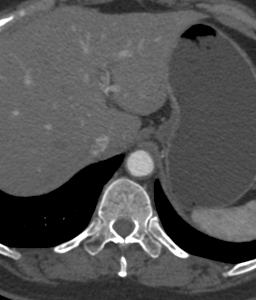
CT angiogram of the aorta, axial slice.
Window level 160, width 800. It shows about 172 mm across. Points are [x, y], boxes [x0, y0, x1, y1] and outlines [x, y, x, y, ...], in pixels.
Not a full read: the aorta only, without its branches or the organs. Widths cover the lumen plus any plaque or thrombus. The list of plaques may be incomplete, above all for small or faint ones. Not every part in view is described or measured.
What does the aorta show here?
Aorta outline [136, 151, 144, 151, 151, 158, 152, 170, 147, 174, 134, 175, 127, 166, 128, 158]: no aneurysm, dissection or stenosis, 18 x 17 mm. Lumen: near 340 HU.